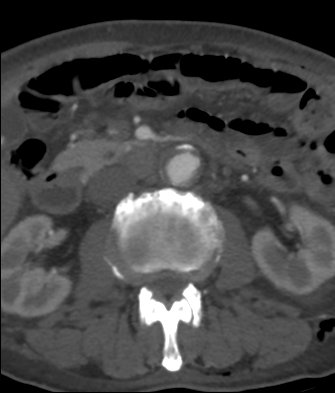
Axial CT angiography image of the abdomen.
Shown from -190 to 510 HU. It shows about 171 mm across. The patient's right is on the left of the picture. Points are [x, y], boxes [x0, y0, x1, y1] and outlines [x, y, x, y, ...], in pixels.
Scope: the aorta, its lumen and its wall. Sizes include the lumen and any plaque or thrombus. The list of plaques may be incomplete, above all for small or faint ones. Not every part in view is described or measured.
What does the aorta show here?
Abdominal aorta outline [181, 141, 194, 145, 201, 152, 203, 158, 201, 176, 188, 185, 173, 184, 164, 176, 161, 169, 164, 152, 171, 145]: non-enhancing wall thickening beside a narrowed lumen, diameter about 22 mm. Patent lumen: outline [187, 152, 198, 160, 198, 164, 185, 181, 179, 182, 170, 177, 168, 166, 174, 157], taking 40% of the vessel's area. Wall thickening: outline [171, 145, 176, 148, 188, 148, 194, 145, 201, 152, 203, 169, 197, 180, 192, 183, 188, 180, 199, 164, 199, 160, 188, 151, 174, 156, 169, 161, 167, 166, 169, 177, 164, 176, 161, 159], near 60 HU.